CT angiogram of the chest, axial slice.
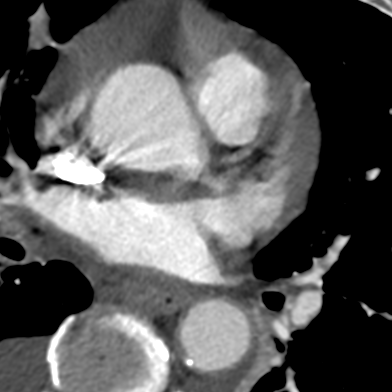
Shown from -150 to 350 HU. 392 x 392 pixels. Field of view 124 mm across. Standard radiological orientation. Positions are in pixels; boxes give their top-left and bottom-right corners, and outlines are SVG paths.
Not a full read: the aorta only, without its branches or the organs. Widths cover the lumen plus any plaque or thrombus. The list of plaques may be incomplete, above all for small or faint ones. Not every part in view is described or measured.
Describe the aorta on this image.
Proximal ascending aorta: (x=155, y=135)
- finding: no dissection or stenosis seen
Descending aorta: outline M208 300H222L246 318L248 346L227 367L190 369L177 347V327L190 309Z
- finding: not aneurysmal, dissected or narrowed
- size: 24 x 22 mm
- lumen: about 210 HU
- wall calcification: (x=189, y=362), on the right posterior side